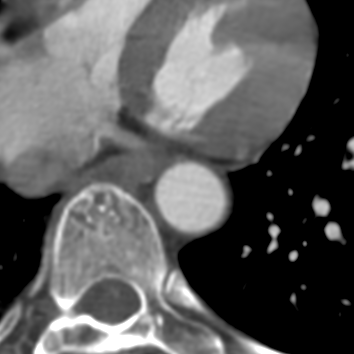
CT angiogram of the chest, axial slice.
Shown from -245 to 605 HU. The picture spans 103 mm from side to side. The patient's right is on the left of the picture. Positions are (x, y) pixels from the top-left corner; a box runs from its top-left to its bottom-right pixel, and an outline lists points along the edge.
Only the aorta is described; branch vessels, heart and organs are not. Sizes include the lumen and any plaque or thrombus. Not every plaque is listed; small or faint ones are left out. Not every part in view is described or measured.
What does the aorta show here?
Descending thoracic aorta (155, 164)-(223, 230): normal, 21 x 19 mm. Lumen: near 390 HU.